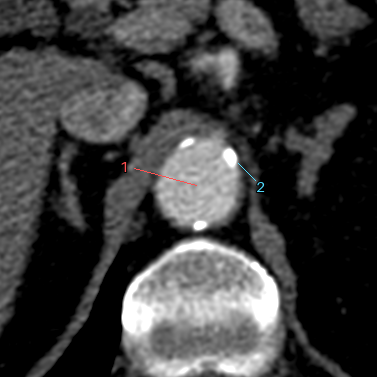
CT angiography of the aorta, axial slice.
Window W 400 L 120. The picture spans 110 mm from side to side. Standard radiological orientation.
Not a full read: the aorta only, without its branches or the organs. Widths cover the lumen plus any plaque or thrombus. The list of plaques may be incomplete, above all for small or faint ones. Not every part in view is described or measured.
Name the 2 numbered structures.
1. Contrast-filled lumen of the aorta.
2. Wall calcification in the aorta.
No aneurysm, dissection or stenosis here. Calcified plaque.